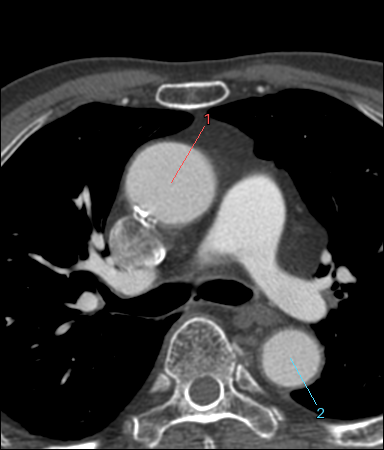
Transverse CT angiography image through the chest.
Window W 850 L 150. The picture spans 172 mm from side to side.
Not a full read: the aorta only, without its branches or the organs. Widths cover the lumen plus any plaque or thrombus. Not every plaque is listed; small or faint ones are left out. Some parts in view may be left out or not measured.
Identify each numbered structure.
1. Lumen of the proximal ascending aorta.
2. Lumen of the descending aorta.
Borderline calibre of the proximal ascending aorta.